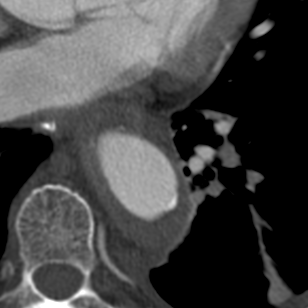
Axial CT angiography image of the chest.
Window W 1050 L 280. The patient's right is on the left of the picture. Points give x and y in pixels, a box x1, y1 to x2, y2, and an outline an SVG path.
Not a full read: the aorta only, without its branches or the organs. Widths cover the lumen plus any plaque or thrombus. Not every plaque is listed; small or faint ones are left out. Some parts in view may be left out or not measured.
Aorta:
Descending aorta x1=85 y1=111 x2=188 y2=244: non-enhancing wall thickening beside the lumen. Contrast-filled lumen: outline M118 133L134 136L154 147L164 155L173 171L176 193L156 216L147 218L132 212L110 188L102 165L100 141L107 134Z, 45% of the cross-section. Wall thickening: (x=142, y=228), around most of the circumference, near 50 HU. Wall calcification: (x=173, y=202), on the left posterior side.
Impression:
Non-enhancing wall thickening of the descending aorta. Calcified plaque.